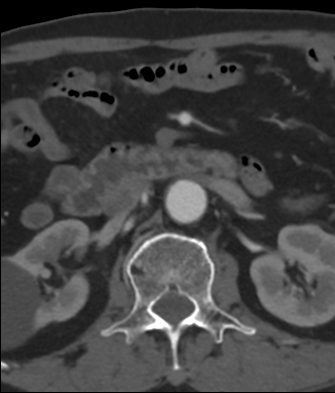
Axial CT angiogram image of the abdomen.
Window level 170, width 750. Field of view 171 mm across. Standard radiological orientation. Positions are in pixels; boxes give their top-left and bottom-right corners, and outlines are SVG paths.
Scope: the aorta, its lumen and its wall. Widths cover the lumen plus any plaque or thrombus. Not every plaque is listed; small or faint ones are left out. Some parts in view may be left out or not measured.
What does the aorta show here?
Abdominal aorta x1=168 y1=181 x2=205 y2=220: no aneurysm, dissection or stenosis, diameter about 20 mm.